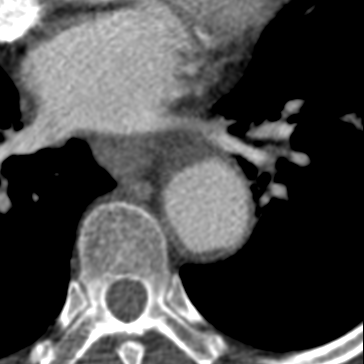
Axial CT angiography image of the chest.
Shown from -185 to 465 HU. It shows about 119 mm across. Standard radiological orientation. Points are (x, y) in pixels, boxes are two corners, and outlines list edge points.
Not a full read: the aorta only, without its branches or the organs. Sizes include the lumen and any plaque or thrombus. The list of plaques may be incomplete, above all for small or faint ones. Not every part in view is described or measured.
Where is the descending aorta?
(161, 148)-(246, 258).
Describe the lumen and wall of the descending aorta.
Lumen: outline (212, 159) (222, 162) (242, 181) (246, 192) (246, 225) (240, 237) (229, 246) (193, 251) (167, 217) (165, 190) (177, 173), near 240 HU. Non-calcified plaque or thrombus: outline (190, 148) (209, 148) (219, 152) (221, 158) (213, 157) (177, 172) (168, 187) (162, 188) (165, 167) (180, 152), on the right anterior side; (211, 253), on the posterior side.
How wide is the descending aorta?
About 28 mm wide, cut at a slant.
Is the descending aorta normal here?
No aneurysm, dissection or stenosis.